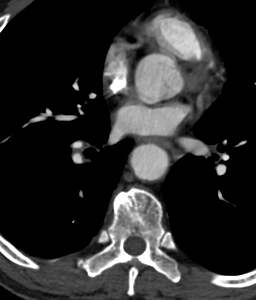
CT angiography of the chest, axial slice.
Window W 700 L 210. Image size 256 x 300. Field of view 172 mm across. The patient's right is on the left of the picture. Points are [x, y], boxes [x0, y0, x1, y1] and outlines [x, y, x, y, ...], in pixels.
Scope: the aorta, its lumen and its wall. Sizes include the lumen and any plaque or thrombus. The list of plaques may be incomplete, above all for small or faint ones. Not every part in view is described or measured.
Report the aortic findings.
Proximal ascending aorta [136, 54, 182, 103]: no aneurysm, dissection or stenosis, diameter about 32 mm.
Descending thoracic aorta [132, 144, 167, 179]: no aneurysm, dissection or stenosis, 24 x 24 mm.